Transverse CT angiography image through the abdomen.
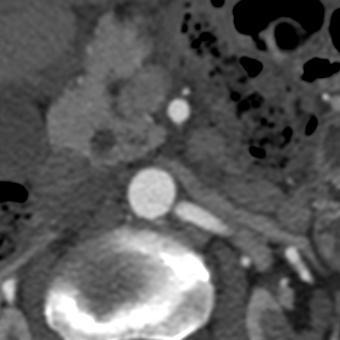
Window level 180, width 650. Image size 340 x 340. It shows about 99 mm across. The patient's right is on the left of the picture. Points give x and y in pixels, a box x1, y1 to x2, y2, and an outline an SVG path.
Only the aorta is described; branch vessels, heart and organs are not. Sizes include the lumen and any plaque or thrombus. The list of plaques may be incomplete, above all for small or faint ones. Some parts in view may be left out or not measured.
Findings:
Abdominal aorta x1=128 y1=170 x2=173 y2=217: no aneurysm, dissection or stenosis, about 14 mm across.
Summary:
No aneurysm, dissection or stenosis here.